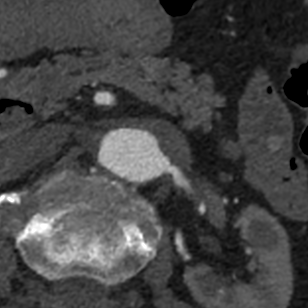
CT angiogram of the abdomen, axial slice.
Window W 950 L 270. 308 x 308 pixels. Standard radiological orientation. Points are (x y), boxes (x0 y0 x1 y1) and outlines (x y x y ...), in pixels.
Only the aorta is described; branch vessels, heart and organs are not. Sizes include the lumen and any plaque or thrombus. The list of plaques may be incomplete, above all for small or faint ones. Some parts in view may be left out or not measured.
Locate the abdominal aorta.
(95 125 169 185).
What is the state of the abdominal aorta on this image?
No aneurysm, dissection or stenosis.
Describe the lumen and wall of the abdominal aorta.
Patent lumen: outline (119 129 142 131 153 136 157 148 169 162 169 169 137 181 103 165 99 160 103 139).